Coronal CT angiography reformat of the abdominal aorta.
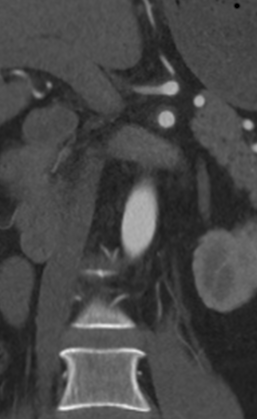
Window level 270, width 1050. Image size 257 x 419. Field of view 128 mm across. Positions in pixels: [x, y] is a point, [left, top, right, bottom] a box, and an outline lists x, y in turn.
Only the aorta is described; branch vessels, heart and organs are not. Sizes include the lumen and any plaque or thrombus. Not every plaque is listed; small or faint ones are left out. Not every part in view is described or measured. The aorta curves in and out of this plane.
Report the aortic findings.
Abdominal aorta [122, 187, 155, 256]: single lumen, without aneurysm or stenosis, up to about 16 mm wide on this picture.